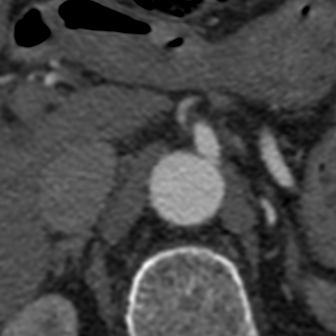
CT angiography of the aorta, axial slice.
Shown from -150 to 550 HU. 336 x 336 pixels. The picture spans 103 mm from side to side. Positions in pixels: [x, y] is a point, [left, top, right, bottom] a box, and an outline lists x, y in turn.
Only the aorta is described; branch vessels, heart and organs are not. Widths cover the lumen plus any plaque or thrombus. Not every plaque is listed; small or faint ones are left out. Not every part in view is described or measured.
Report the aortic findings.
Aorta: outline [175, 154, 210, 159, 219, 174, 221, 197, 215, 209, 199, 221, 177, 223, 155, 206, 152, 177]
- finding: single lumen, without aneurysm or stenosis
- size: 22 x 22 mm